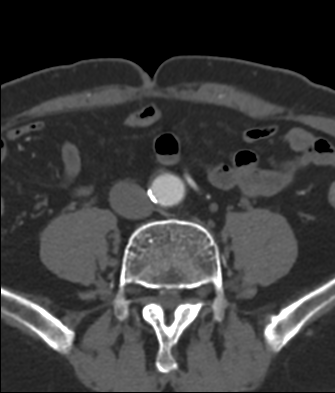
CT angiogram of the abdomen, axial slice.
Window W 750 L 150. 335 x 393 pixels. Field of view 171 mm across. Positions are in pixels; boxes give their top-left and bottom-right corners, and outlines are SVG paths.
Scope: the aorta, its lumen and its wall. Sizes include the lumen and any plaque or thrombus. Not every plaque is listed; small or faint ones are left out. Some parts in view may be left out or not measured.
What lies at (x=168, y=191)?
Patent lumen of the abdominal aorta.
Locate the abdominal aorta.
x1=148 y1=174 x2=182 y2=205.
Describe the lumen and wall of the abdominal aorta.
Patent lumen: about 300 HU. Wall calcification: (x=153, y=199), on the right posterior side.
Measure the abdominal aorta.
Short axis about 15 mm (oblique cut).
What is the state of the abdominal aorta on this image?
Single lumen, without aneurysm or stenosis.